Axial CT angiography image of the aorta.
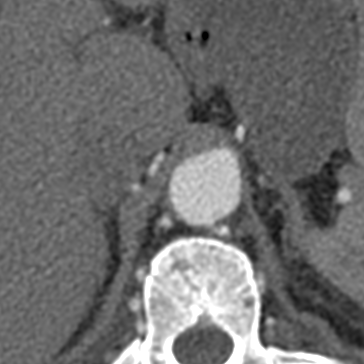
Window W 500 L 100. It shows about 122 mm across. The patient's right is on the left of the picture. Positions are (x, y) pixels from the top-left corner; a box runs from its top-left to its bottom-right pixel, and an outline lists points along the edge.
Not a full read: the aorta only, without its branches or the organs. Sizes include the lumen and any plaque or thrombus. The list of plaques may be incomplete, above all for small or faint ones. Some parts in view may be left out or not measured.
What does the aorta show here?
Aorta: outline (211, 150) (222, 150) (236, 158) (240, 178) (238, 202) (212, 224) (193, 224) (175, 210) (171, 200) (171, 178) (189, 158)
- finding: no aneurysm, dissection or stenosis
- size: diameter about 25 mm